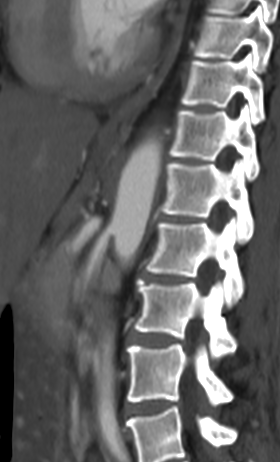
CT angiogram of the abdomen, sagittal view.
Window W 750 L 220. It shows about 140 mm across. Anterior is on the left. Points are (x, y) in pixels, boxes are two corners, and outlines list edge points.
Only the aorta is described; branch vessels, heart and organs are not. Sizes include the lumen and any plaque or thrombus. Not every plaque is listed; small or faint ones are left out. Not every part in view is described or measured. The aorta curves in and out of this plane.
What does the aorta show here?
Abdominal aorta outline (150, 140) (155, 140) (160, 145) (160, 162) (148, 217) (140, 241) (130, 257) (120, 257) (116, 250) (115, 237) (108, 231) (114, 216) (120, 180) (123, 169) (134, 151) (145, 143) (149, 143): single lumen, without aneurysm or stenosis, only partly in this plane.